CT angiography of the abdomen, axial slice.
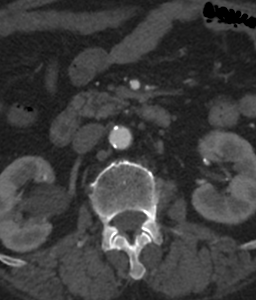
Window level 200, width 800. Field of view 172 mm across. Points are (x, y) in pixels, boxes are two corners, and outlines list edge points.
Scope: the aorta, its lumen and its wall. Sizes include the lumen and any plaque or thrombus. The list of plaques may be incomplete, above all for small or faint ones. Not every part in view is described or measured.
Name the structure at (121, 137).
Patent lumen of the abdominal aorta.
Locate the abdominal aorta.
(109, 127)-(129, 147).
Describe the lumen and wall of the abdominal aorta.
Patent lumen: about 310 HU. Wall calcification: (114, 145), on the right posterior side; (116, 128), on the anterior side.
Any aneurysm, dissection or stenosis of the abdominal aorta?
No aneurysm, dissection or stenosis.
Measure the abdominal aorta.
About 14 mm across.